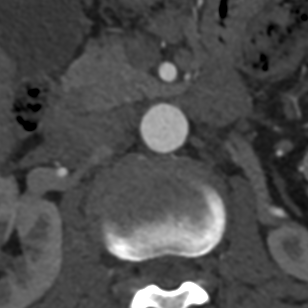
CT angiogram of the abdomen, axial slice.
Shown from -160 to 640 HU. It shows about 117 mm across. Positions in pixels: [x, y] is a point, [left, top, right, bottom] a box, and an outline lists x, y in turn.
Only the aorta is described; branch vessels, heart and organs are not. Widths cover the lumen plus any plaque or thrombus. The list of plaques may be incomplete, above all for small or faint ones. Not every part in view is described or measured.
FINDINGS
Abdominal aorta [142, 104, 186, 151]: not aneurysmal, dissected or narrowed, diameter about 18 mm.
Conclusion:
No aneurysm, dissection or stenosis here.